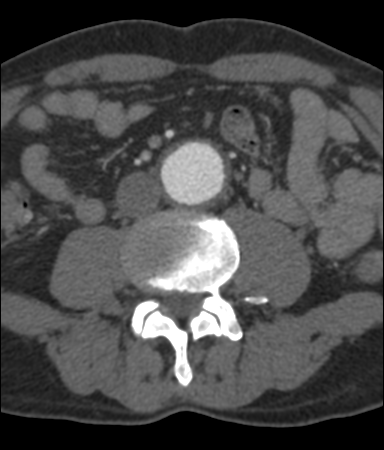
Transverse CT angiogram image through the abdomen.
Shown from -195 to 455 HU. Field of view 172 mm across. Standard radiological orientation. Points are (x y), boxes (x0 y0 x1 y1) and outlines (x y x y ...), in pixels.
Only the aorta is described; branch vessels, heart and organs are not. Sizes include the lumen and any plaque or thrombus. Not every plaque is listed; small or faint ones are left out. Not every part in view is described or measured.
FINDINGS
Abdominal aorta outline (186 137 208 137 216 141 224 147 231 160 231 182 227 191 207 206 186 206 174 200 162 182 162 161 167 151 177 141): aneurysmal, about 32 mm across. Lumen: (193 174). Non-calcified plaque or thrombus: outline (186 137 208 137 216 141 224 147 231 160 231 182 227 191 207 206 201 206 201 203 212 198 222 188 225 177 222 159 213 147 199 141 188 141 172 153 168 153 173 144), along the left anterior wall.
Impression:
Aneurysm of the abdominal aorta. Non-calcified plaque or thrombus.